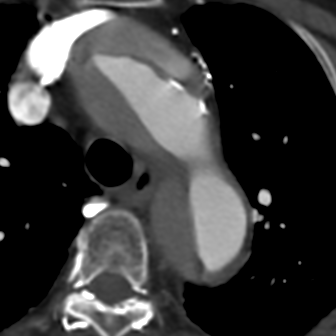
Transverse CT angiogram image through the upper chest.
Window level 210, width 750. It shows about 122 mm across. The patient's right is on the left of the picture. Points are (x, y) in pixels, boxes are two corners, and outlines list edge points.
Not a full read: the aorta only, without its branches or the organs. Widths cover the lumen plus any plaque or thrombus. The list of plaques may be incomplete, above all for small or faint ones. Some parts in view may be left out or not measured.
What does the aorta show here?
Aortic arch: outline (105, 24) (125, 24) (168, 43) (181, 60) (182, 89) (203, 104) (201, 165) (238, 194) (245, 210) (238, 252) (218, 270) (176, 266) (154, 236) (161, 201) (198, 166) (165, 148) (126, 146) (91, 116) (69, 83) (71, 45)
- finding: dissection, with two lumens
- size: cut lengthwise, about 36 mm wide
- true lumen: outline (99, 54) (126, 57) (146, 65) (161, 81) (172, 79) (189, 96) (199, 100) (204, 107) (201, 114) (204, 120) (204, 157) (184, 159) (167, 150) (145, 126) (117, 85) (94, 62); outline (200, 168) (209, 169) (221, 177) (238, 194) (245, 211) (245, 234) (238, 252) (214, 271) (205, 267) (194, 239) (189, 194) (191, 177)
- false lumen: (102, 97); (174, 229)